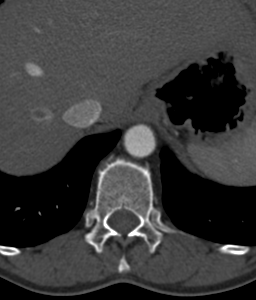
CT angiography of the aorta, axial slice.
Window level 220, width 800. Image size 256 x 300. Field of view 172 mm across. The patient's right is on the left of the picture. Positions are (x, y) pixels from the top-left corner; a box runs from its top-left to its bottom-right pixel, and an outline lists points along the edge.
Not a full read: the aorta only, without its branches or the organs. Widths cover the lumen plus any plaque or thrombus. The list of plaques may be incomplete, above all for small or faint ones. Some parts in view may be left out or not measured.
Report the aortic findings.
Aorta (124, 125)-(154, 156): single lumen, without aneurysm or stenosis, measuring 22 by 21 mm. Lumen: near 320 HU.